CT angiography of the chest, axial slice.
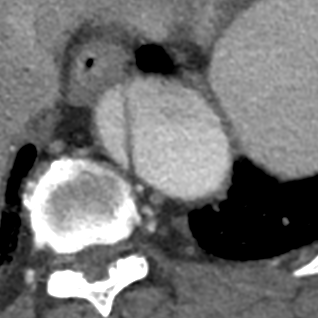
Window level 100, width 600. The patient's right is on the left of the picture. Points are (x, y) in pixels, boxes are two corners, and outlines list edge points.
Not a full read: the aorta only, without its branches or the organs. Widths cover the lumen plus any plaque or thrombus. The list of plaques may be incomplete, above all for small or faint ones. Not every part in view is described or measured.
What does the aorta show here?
Descending aorta outline (137, 77) (152, 77) (197, 90) (212, 112) (219, 116) (219, 124) (228, 139) (230, 165) (216, 191) (193, 200) (173, 198) (144, 181) (107, 151) (96, 124) (98, 98) (116, 84) (128, 84): dissection. True lumen: (114, 113), along the right wall, about 210 HU. False lumen: (178, 143), near 240 HU.